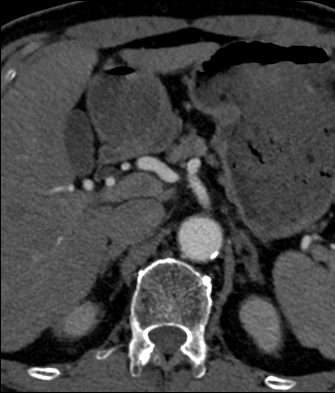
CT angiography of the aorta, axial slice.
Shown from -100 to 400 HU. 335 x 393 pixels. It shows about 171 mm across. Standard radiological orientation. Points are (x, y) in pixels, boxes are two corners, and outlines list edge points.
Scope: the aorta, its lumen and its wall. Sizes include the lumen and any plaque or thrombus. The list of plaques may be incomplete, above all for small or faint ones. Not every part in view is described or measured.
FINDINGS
Aorta outline (194, 215) (211, 216) (222, 227) (222, 248) (213, 258) (194, 260) (187, 257) (179, 247) (179, 227) (186, 219): single lumen, without aneurysm or stenosis, diameter about 24 mm. Wall calcification: (214, 255), along the left posterior wall.
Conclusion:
No aneurysm, dissection or stenosis here. Atherosclerosis, with aortic wall calcification.